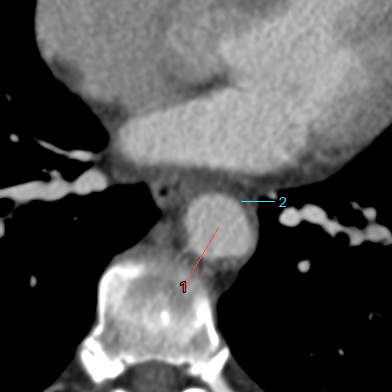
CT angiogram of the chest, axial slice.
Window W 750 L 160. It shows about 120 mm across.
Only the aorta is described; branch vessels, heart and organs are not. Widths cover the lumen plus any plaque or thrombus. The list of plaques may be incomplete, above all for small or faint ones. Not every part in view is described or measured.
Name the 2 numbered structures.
1. Contrast-filled lumen of the descending aorta.
2. Non-calcified plaque or thrombus in the descending aorta.
No aneurysm, dissection or stenosis here. Non-calcified plaque or thrombus.